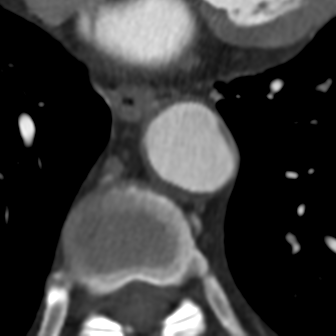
CT angiogram of the chest, axial slice.
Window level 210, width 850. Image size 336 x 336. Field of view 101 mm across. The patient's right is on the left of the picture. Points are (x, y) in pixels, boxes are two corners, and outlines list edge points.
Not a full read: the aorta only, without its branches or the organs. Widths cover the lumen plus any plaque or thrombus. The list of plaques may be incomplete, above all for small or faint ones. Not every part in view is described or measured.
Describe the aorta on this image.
[{"segment": "descending thoracic aorta", "location": "(145, 102)-(235, 193)", "finding": "single lumen, without aneurysm or stenosis", "size": "30 x 24 mm", "contrast-filled lumen": "about 360 HU"}]